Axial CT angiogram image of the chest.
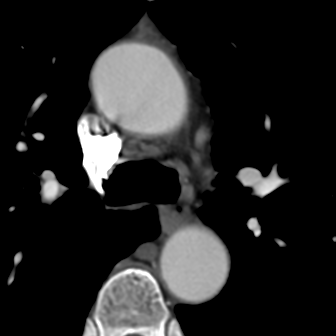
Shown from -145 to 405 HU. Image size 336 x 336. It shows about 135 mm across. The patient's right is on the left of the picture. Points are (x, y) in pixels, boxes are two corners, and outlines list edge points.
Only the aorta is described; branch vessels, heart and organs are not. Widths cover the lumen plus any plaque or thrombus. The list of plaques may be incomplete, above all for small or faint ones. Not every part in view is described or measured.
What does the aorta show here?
Ascending aorta (94, 44)-(183, 133): borderline in width, below aneurysm size; no dissection or stenosis, about 36 mm across.
Descending aorta (162, 228)-(225, 299): no aneurysm, dissection or stenosis, diameter about 27 mm.